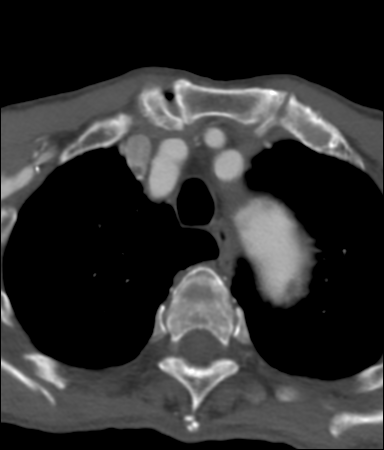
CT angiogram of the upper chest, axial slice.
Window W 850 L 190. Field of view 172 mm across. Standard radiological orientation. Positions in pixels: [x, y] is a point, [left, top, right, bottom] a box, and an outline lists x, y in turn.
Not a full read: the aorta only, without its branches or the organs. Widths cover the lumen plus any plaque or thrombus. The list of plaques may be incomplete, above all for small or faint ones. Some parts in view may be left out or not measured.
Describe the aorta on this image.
Aortic arch [236, 200, 314, 300]: single lumen, without dissection or stenosis; this cut does not show the true width, about 29 mm wide, cut at a slant. Patent lumen: [268, 235], along the right anterior wall, about 340 HU. Non-calcified wall material: outline [284, 206, 294, 213, 314, 246, 314, 269, 309, 283, 305, 291, 292, 300, 281, 300, 281, 297, 288, 284, 297, 278, 303, 255, 294, 234, 293, 221, 285, 212], on the left posterior side.